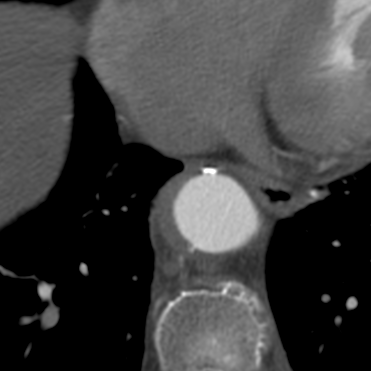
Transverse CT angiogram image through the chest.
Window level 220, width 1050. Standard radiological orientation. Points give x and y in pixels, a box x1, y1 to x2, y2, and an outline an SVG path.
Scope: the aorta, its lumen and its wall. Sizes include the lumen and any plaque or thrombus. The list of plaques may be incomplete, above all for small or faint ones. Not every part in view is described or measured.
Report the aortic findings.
Descending thoracic aorta: x1=160 y1=170 x2=257 y2=252
- finding: non-enhancing thickening of the wall
- contrast-filled lumen: outline M188 172L213 182L217 175L229 177L246 194L253 205L257 224L243 243L211 252L193 247L178 229L173 205Z, 80% of the cross-section, about 480 HU
- wall thickening: (x=166, y=208), on the right side
- calcified plaque: (x=212, y=172), along the anterior wall